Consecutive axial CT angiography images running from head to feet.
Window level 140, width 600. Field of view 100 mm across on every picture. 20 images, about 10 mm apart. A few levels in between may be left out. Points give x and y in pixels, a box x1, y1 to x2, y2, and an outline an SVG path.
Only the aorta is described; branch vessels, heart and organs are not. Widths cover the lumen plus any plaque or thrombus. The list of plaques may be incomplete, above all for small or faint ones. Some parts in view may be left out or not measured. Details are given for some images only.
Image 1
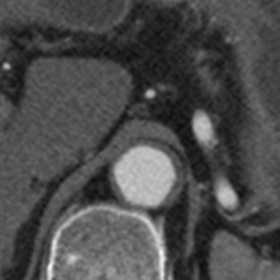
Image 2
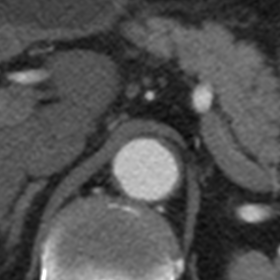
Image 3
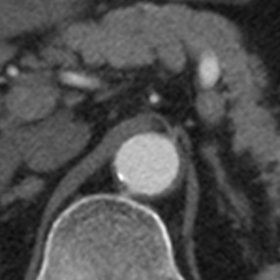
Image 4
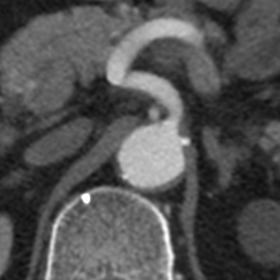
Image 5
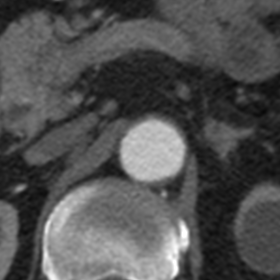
Image 5. Aorta outline M145 122L166 124L176 132L183 145L179 166L167 176L141 179L130 172L122 160V140Z: not aneurysmal, dissected or narrowed, diameter about 21 mm.
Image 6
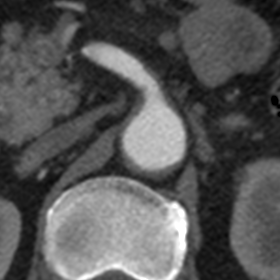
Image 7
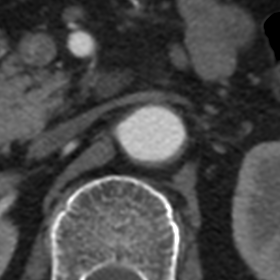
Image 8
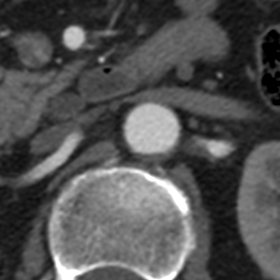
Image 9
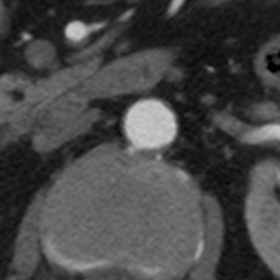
Image 7. Aorta outline M141 109H164L181 124V142L170 155L162 159H142L132 155L122 143L120 127Z: not aneurysmal, dissected or narrowed, measuring 22 by 18 mm.
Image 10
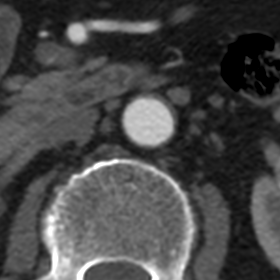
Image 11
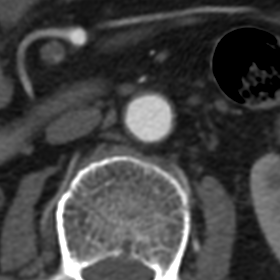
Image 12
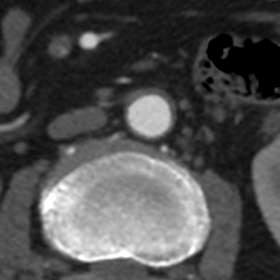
Image 11. Abdominal aorta outline M145 96L162 100L170 113L168 128L153 140L141 138L128 125L130 105Z: single lumen, without aneurysm or stenosis, about 16 mm across.
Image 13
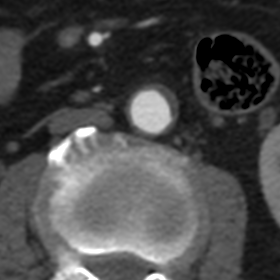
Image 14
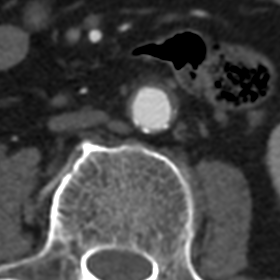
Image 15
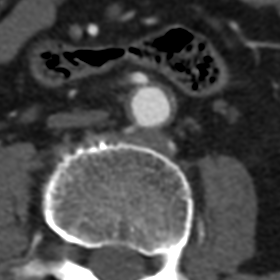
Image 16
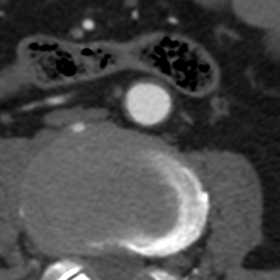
Image 15. Abdominal aorta outline M148 85H164L174 95L172 113L153 125H143L133 113V99Z: no aneurysm, dissection or stenosis, measuring 16 by 14 mm. Contrast-filled lumen: (x=149, y=105). Non-calcified plaque or thrombus: (x=166, y=91), on the left anterior side.
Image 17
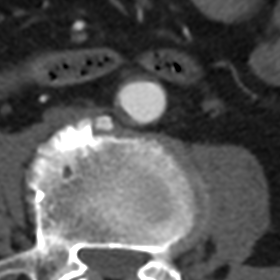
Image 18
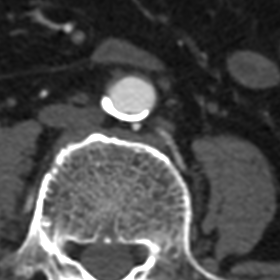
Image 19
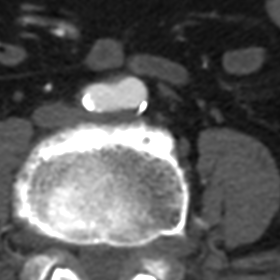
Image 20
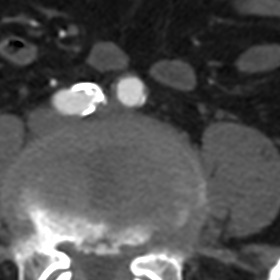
Image 19. Abdominal aorta outline M126 79H136L144 87V104L140 108L96 110L92 106V89L96 85H117Z: without aneurysm or stenosis, at or near the bifurcation, short axis about 10 mm. Calcified plaque: (x=142, y=106).
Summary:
No aneurysm, dissection or stenosis on these images. Atherosclerosis, with calcified plaque and non-calcified plaque or thrombus.